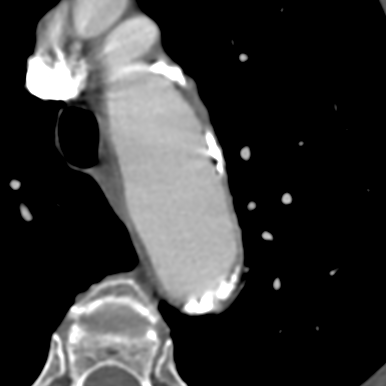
Transverse CT angiogram image through the upper chest.
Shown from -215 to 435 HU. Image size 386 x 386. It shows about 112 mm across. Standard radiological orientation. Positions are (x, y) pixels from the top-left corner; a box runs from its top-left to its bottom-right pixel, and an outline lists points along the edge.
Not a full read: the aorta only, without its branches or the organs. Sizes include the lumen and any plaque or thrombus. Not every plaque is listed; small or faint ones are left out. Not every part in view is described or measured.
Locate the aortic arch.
Outline (110, 37) (124, 39) (144, 64) (161, 71) (221, 152) (219, 187) (223, 210) (235, 226) (237, 279) (206, 312) (188, 312) (176, 302) (132, 219) (125, 161) (109, 131) (109, 67) (102, 60) (102, 45).
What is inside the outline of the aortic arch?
Contrast-filled lumen: near 250 HU. Wall calcification: (205, 305); (214, 150).
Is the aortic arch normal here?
Single lumen, without aneurysm or stenosis.
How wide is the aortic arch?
Cut lengthwise, about 28 mm wide.